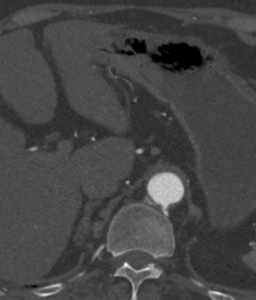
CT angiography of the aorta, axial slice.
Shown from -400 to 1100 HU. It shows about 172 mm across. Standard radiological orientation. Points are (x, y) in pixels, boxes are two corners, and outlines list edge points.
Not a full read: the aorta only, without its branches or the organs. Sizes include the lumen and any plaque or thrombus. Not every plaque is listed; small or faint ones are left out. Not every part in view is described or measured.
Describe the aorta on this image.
Aorta: (147, 172)-(184, 207)
- finding: no aneurysm, dissection or stenosis
- size: diameter about 24 mm